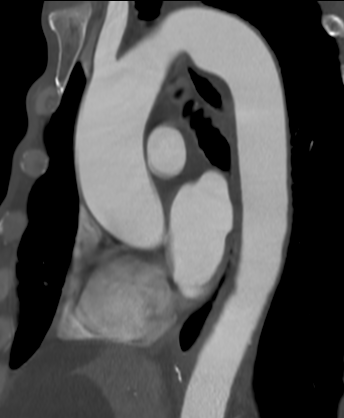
Oblique sagittal (candy-cane) CT angiography reformat of the thoracic aorta.
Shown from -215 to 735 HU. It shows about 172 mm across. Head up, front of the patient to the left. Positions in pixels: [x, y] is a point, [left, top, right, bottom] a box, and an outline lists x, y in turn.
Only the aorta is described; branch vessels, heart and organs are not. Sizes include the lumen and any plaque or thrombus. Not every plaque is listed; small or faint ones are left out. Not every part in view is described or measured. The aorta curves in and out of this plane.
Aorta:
Aorta from the ascending part to the descending thoracic part outline [186, 8, 229, 15, 261, 40, 278, 77, 287, 140, 280, 261, 222, 417, 181, 415, 199, 354, 236, 291, 242, 256, 243, 198, 229, 85, 184, 49, 167, 64, 141, 136, 147, 176, 162, 206, 88, 206, 76, 164, 78, 119, 99, 43, 119, 43, 121, 58]: no aneurysm, dissection or stenosis, greatest width here about 33 mm.
Conclusion:
No aneurysm, dissection or stenosis here.